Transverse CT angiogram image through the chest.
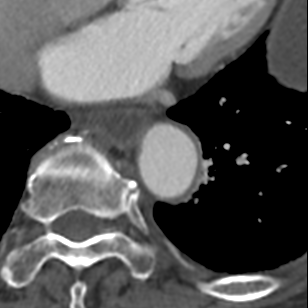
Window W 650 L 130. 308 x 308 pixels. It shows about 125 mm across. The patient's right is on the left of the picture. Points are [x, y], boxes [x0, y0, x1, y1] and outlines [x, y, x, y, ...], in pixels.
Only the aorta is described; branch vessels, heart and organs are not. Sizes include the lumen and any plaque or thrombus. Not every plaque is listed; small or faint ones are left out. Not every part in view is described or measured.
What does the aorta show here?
Descending thoracic aorta: [140, 126, 201, 200]
- finding: not aneurysmal, dissected or narrowed
- size: short axis about 24 mm (oblique cut)
- non-calcified wall material: outline [197, 153, 201, 159, 201, 175, 196, 187, 185, 198, 170, 200, 169, 196, 180, 194, 191, 183], on the left posterior side, about 70 HU